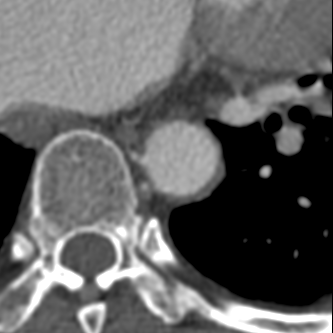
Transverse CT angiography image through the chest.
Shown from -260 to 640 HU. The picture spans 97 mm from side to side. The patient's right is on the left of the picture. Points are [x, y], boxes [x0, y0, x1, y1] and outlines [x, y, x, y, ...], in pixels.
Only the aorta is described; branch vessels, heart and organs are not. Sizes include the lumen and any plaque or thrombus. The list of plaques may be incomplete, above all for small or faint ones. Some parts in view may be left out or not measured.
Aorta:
Descending thoracic aorta [142, 121, 217, 195]: normal, about 22 mm across. Patent lumen: near 330 HU.
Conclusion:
Normal aorta here.